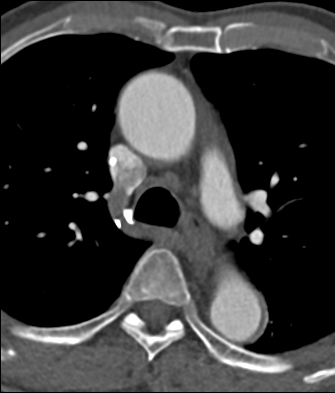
Axial CT angiogram image of the chest.
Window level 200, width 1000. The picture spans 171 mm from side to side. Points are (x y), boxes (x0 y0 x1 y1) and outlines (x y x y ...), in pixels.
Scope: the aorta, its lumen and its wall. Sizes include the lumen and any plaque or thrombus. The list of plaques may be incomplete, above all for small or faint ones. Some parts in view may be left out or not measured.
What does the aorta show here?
Ascending aorta (119 73 194 159): wider than usual, diameter about 42 mm.
Descending thoracic aorta (211 276 260 340): not aneurysmal, dissected or narrowed, short axis about 24 mm (oblique cut).